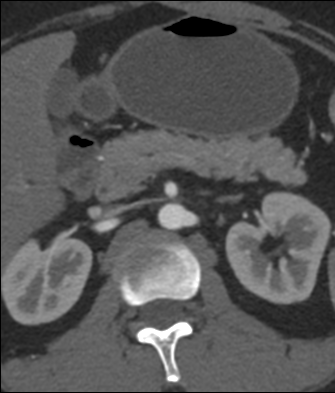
CT angiography of the abdomen, axial slice.
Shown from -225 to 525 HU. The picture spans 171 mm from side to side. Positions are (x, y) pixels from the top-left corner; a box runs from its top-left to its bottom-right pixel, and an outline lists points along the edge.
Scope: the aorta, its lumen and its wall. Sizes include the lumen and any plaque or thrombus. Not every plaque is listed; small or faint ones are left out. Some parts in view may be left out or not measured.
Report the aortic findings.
Abdominal aorta: outline (167, 204) (177, 204) (182, 207) (192, 215) (192, 221) (175, 228) (164, 226) (160, 222) (160, 211)
- finding: normal
- size: about 12 mm wide, cut at a slant